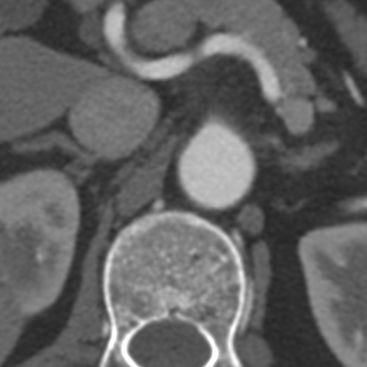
Axial CT angiography image of the aorta.
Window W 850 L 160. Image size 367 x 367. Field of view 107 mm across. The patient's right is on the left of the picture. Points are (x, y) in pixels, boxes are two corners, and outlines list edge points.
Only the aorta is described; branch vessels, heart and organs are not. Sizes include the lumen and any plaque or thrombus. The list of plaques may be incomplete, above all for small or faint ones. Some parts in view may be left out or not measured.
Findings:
Aorta (180, 124)-(253, 206): no aneurysm, dissection or stenosis, measuring 24 by 21 mm.
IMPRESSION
No aneurysm, dissection or stenosis here.